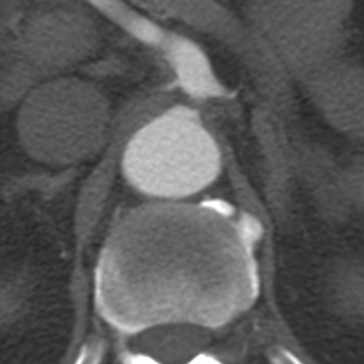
CT angiography of the aorta, axial slice.
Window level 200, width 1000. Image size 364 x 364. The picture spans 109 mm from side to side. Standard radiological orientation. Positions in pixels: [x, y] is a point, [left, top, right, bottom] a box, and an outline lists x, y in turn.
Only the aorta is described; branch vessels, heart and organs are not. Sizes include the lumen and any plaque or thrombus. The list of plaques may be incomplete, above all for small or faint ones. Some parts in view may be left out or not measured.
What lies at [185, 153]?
Contrast-filled lumen of the aorta.
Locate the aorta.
[123, 112, 218, 196].
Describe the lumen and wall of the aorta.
Contrast-filled lumen: near 420 HU.
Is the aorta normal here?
Not aneurysmal, dissected or narrowed.
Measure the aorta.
About 27 mm across.